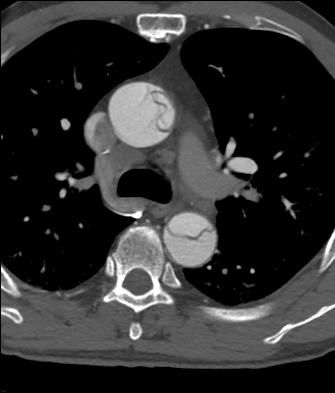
Transverse CT angiogram image through the chest.
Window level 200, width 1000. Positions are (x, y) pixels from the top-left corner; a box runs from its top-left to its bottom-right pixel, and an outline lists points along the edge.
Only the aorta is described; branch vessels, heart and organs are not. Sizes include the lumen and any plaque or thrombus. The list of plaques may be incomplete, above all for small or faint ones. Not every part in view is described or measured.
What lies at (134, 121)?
False lumen of the ascending aorta.
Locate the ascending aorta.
(109, 83)-(173, 146).
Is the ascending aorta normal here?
Dissected, with a true and a false lumen.
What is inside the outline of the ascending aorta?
True lumen: outline (154, 86) (162, 90) (158, 92) (168, 100) (173, 109) (172, 123) (165, 129) (157, 122) (157, 105) (165, 107) (166, 105) (156, 100) (157, 90), on the left side, near 410 HU. False lumen: (134, 121), about 420 HU.
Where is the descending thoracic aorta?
(162, 212)-(215, 266).
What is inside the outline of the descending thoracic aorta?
True lumen: outline (181, 212) (194, 212) (203, 216) (207, 220) (206, 229) (198, 236) (185, 235) (178, 227) (178, 216), along the anterior wall, about 420 HU. False lumen: (188, 251), about 360 HU.
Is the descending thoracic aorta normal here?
Dissection, with two lumens.
Stanford type A dissection, since it involves the ascending aorta.